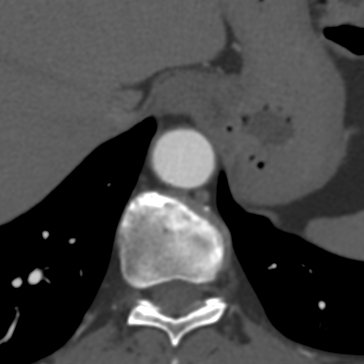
Transverse CT angiography image through the chest.
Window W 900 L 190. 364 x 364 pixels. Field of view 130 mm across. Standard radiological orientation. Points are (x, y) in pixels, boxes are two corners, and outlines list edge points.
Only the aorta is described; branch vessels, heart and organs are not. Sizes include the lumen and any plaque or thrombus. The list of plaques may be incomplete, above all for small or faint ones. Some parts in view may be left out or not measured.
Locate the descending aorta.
(153, 129)-(214, 188).
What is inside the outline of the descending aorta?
Patent lumen: near 400 HU.
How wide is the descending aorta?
About 22 mm across.
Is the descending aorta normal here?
Single lumen, without aneurysm or stenosis.